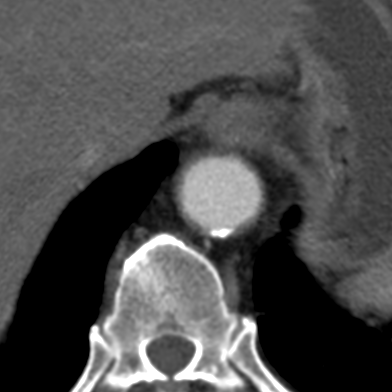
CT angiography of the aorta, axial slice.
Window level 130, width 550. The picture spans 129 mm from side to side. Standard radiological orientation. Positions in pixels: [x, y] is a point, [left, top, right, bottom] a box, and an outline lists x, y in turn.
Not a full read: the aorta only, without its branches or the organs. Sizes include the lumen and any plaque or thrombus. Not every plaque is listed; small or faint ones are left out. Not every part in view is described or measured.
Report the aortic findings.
Aorta [174, 149, 261, 238]: mild dilatation, diameter about 29 mm. Patent lumen: outline [211, 158, 236, 160, 257, 181, 259, 201, 255, 213, 236, 226, 208, 228, 184, 209, 182, 187, 186, 175, 190, 168]. Non-calcified wall material: outline [206, 149, 229, 149, 240, 154, 245, 162, 211, 157, 189, 168, 181, 187, 181, 203, 189, 217, 204, 227, 204, 233, 199, 234, 176, 211, 174, 180, 178, 170, 194, 154], along the right anterior wall, about 60 HU. Wall calcification: [222, 233], along the posterior wall.